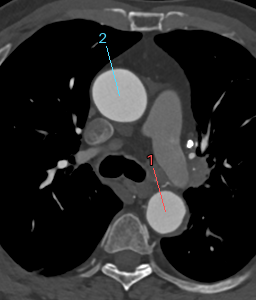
Transverse CT angiography image through the chest.
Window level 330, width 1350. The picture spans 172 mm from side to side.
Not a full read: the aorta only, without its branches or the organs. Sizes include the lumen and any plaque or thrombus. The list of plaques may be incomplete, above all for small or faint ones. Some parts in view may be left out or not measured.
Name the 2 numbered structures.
1. Contrast-filled lumen of the descending aorta.
2. Contrast-filled lumen of the ascending aorta.
Borderline calibre of the ascending aorta.